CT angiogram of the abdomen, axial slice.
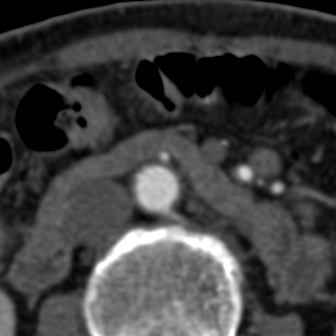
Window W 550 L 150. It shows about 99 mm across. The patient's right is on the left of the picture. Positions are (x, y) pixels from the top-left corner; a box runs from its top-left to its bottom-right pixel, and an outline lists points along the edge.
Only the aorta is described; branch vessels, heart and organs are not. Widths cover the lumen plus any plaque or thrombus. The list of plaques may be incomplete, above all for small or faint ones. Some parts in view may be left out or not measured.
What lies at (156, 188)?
Lumen of the abdominal aorta.
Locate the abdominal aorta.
(136, 167)-(176, 209).
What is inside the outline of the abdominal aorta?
Lumen: near 290 HU.
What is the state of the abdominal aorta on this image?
Single lumen, without aneurysm or stenosis.
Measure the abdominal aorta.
Measuring 13 by 12 mm.